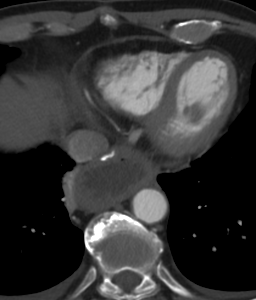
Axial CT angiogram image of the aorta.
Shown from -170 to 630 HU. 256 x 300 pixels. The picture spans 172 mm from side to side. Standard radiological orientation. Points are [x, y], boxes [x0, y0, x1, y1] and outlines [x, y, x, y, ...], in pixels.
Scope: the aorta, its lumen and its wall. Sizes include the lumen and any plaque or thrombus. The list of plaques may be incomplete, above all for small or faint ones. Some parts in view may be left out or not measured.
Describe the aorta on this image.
Aorta: outline [143, 189, 155, 190, 159, 192, 165, 200, 165, 212, 162, 217, 156, 221, 146, 222, 135, 216, 133, 200]
- finding: no aneurysm, dissection or stenosis
- size: 23 x 22 mm